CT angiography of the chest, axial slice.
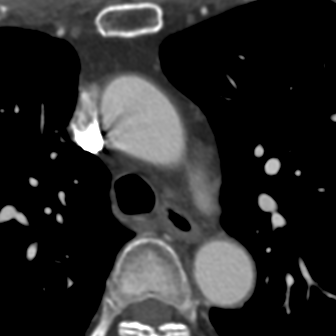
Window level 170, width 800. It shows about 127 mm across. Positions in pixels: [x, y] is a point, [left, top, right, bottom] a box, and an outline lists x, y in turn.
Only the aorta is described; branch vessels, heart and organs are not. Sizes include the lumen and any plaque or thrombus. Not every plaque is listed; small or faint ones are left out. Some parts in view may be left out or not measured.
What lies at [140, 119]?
Lumen of the ascending aorta.
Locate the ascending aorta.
[102, 77, 181, 159].
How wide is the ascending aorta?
About 25 mm wide, cut at a slant.
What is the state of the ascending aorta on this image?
No aneurysm, dissection or stenosis.
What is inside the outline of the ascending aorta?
Lumen: about 300 HU.
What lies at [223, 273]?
Lumen of the descending thoracic aorta.
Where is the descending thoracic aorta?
[196, 243, 250, 303].
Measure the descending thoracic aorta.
Measuring 24 by 20 mm.
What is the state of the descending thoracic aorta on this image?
Not aneurysmal, dissected or narrowed.
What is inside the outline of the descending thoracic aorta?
Lumen: near 290 HU.